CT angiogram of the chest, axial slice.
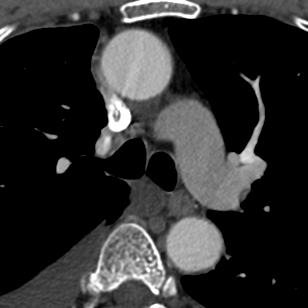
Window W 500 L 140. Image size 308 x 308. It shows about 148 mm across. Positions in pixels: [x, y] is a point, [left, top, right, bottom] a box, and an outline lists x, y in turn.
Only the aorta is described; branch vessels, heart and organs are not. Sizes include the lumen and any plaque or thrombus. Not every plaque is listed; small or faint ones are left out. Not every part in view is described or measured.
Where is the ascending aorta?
[101, 30, 171, 100].
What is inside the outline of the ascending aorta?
Patent lumen: about 230 HU.
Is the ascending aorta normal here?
Single lumen, without aneurysm or stenosis.
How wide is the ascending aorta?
Diameter about 34 mm.
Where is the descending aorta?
[166, 217, 221, 270].
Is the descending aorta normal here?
Not aneurysmal, dissected or narrowed.
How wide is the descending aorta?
27 x 26 mm.
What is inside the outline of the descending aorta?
Patent lumen: about 220 HU.